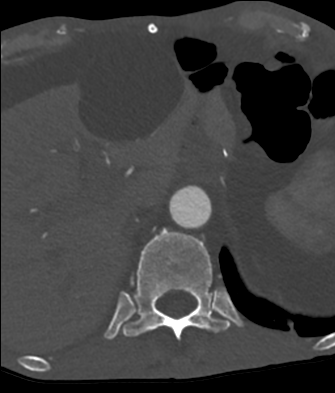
Axial CT angiography image of the aorta.
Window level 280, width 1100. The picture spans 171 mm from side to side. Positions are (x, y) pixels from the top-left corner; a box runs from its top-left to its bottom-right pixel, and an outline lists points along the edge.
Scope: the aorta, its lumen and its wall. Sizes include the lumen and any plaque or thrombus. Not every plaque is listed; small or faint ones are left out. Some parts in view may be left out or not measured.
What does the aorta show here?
Aorta (170, 186)-(210, 227): no aneurysm, dissection or stenosis, diameter about 21 mm. Patent lumen: near 420 HU.